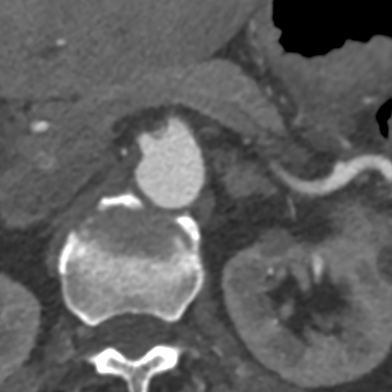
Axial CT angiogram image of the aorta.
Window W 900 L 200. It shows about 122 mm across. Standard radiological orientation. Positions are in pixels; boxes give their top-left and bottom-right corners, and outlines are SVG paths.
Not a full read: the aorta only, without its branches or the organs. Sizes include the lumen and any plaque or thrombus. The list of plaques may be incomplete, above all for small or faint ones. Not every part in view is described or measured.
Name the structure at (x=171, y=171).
Contrast-filled lumen of the aorta.
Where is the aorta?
x1=135 y1=128 x2=203 y2=207.
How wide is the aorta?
25 x 21 mm.
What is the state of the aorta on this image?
No aneurysm, dissection or stenosis.
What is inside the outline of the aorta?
Contrast-filled lumen: near 400 HU.